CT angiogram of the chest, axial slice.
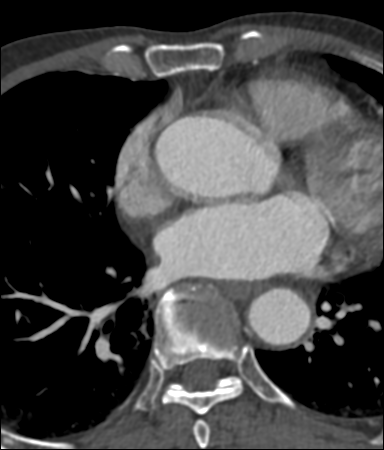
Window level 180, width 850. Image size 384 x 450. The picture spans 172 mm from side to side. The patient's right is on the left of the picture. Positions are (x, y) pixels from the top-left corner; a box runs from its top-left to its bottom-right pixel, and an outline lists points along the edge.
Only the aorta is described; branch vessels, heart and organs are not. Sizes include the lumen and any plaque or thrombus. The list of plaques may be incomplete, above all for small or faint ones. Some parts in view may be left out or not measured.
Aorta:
Proximal ascending aorta (156, 114)-(278, 200): borderline in width, below aneurysm size; no dissection or stenosis, about 39 mm wide, cut at a slant. Contrast-filled lumen: near 350 HU.
Descending aorta (249, 288)-(309, 344): no aneurysm, dissection or stenosis, diameter about 26 mm. Contrast-filled lumen: about 340 HU.
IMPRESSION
Borderline calibre of the proximal ascending aorta.